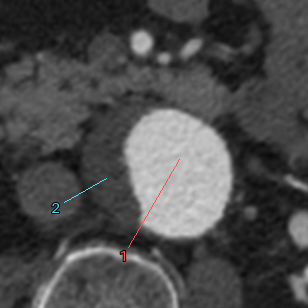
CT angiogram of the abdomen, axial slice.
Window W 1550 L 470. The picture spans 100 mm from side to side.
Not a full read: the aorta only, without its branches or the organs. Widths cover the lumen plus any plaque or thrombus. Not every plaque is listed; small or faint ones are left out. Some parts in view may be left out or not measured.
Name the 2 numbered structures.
1. Patent lumen of the abdominal aorta.
2. Non-calcified plaque or thrombus in the abdominal aorta.
Aneurysm of the abdominal aorta. Non-calcified plaque or thrombus.